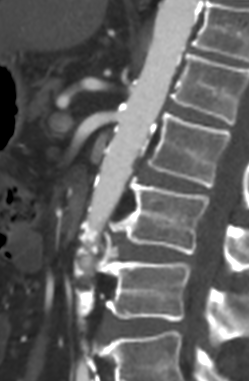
Sagittal CT angiogram reformat of the abdominal aorta.
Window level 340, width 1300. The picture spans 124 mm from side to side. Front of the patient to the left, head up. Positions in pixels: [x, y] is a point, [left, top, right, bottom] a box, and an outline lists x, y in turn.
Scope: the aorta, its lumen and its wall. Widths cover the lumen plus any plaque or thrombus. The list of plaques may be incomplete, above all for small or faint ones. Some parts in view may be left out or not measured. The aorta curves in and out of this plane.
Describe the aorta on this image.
Aorta from the descending thoracic part to the abdominal part outline [160, 0, 203, 5, 145, 152, 131, 165, 98, 233, 98, 251, 90, 255, 93, 275, 75, 276, 79, 225, 89, 215, 86, 200, 115, 135, 116, 105, 128, 101, 127, 82, 144, 68]: single lumen, without aneurysm or stenosis, up to about 19 mm wide on this picture. Wall calcification: [79, 272]; [97, 179]; [122, 106]; [153, 127]; [178, 59]; [197, 10].